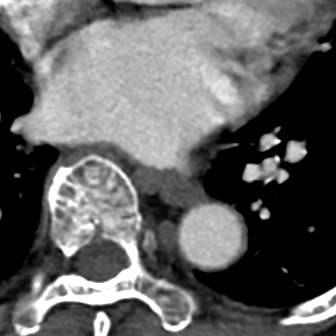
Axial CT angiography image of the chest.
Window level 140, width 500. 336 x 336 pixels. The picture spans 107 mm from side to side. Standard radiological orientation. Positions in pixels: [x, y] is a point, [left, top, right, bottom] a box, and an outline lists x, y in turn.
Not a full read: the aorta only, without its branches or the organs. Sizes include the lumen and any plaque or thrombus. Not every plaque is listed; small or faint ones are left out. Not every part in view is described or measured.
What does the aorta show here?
Descending thoracic aorta outline [200, 206, 224, 206, 241, 225, 241, 246, 223, 266, 200, 266, 181, 249, 179, 233, 183, 219]: no aneurysm, dissection or stenosis, measuring 20 by 19 mm.